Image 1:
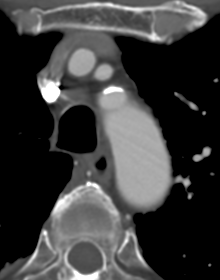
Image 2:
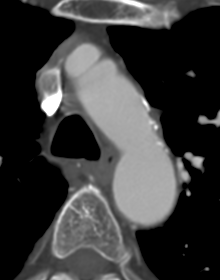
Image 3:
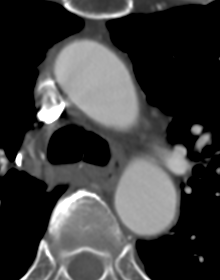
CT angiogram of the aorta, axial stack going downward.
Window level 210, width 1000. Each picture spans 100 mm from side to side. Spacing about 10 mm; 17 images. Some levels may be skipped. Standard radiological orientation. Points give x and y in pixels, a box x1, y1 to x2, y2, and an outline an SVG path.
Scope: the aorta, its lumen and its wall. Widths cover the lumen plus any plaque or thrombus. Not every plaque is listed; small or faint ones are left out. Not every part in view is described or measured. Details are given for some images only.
Image 2. Aortic arch outline M90 58L111 62L115 74L146 99L149 114L157 120L154 133L163 139L164 158L171 166L174 191L168 210L149 223L128 217L116 202L115 175L124 151L88 112L80 98V82L71 73L74 63Z: not aneurysmal, dissected or narrowed, seen along its length, about 27 mm in width. Wall calcification: (x=145, y=103); (x=155, y=126).
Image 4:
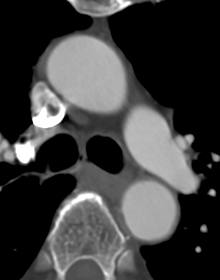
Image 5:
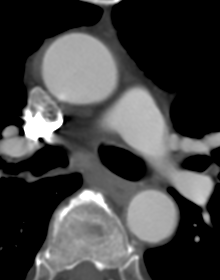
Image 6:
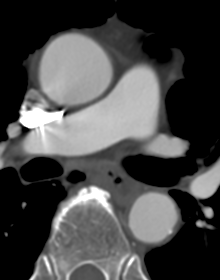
Image 6. Proximal ascending aorta outline M66 36L83 37L91 41L104 54L108 64V82L104 89L80 102H59L43 90L41 83V65L47 49L58 38Z: single lumen, without aneurysm or stenosis, diameter about 31 mm. Descending aorta outline M148 194L165 196L173 205V224L160 239L139 238L131 227V212L134 205Z: not aneurysmal, dissected or narrowed, about 21 mm across.
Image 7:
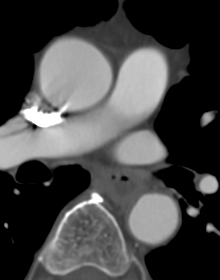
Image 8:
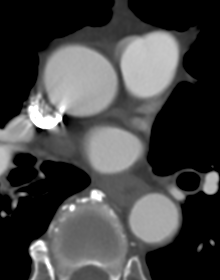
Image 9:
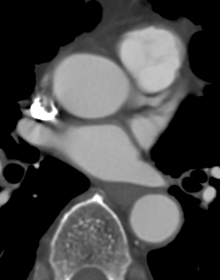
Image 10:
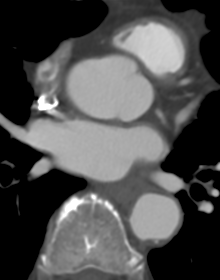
Image 7. Proximal ascending aorta outline M63 41H78L93 47L104 58L110 69L107 90L95 102L82 108H61L41 88L40 72L43 59L55 44Z: no aneurysm, dissection or stenosis, diameter about 32 mm. Descending aorta outline M152 194L164 196L173 204L176 221L160 239L147 241L133 232L130 218L137 203L144 196Z: single lumen, without aneurysm or stenosis, measuring 23 by 20 mm.
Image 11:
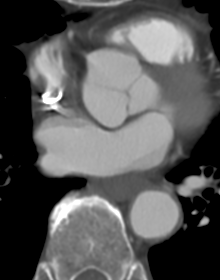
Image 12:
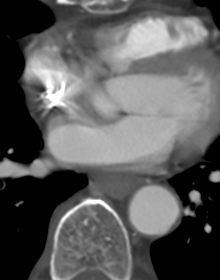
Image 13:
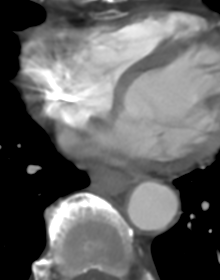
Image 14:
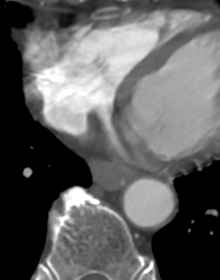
Image 11. Descending aorta outline M143 193H164L174 203L176 220L167 233L143 236L134 229L131 214L137 199Z: not aneurysmal, dissected or narrowed, measuring 21 by 20 mm.
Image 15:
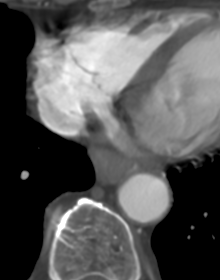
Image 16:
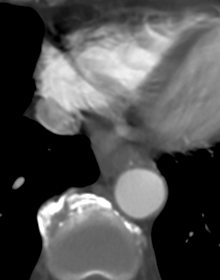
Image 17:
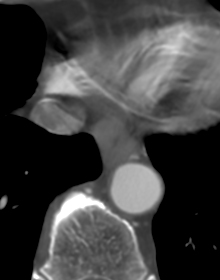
Image 16. Descending aorta outline M135 169L152 172L163 185V199L144 216L128 214L116 199L119 180L128 171Z: no aneurysm, dissection or stenosis, diameter about 22 mm.
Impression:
No aneurysm, dissection or stenosis on these images. Atherosclerosis, with calcified plaque and non-calcified plaque or thrombus.